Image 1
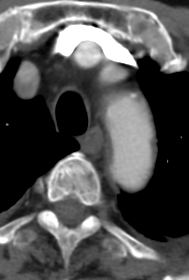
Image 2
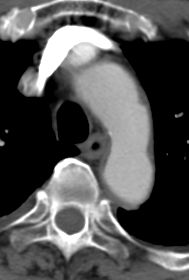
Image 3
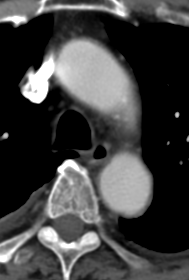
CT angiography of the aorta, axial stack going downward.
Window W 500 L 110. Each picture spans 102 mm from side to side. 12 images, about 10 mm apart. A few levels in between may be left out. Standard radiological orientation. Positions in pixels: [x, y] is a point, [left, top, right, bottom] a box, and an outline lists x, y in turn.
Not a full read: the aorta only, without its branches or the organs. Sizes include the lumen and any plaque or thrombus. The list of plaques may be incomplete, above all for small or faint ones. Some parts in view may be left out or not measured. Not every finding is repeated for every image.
Image 2. Aortic arch outline [73, 48, 89, 49, 94, 65, 117, 65, 131, 79, 137, 102, 146, 110, 146, 156, 151, 179, 139, 201, 123, 199, 107, 183, 105, 169, 112, 138, 76, 85, 84, 67, 66, 60]: not aneurysmal, dissected or narrowed, seen along its length, about 26 mm in width.
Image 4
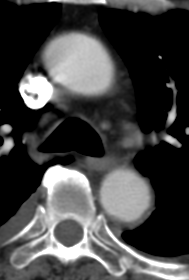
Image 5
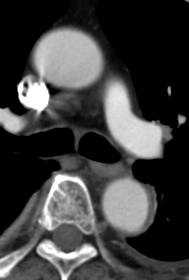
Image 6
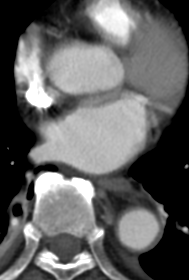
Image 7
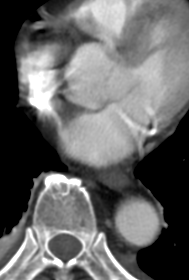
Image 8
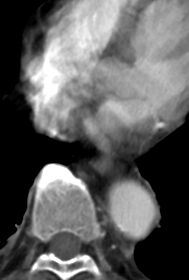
Image 8. Descending thoracic aorta [111, 183, 153, 236]: single lumen, without aneurysm or stenosis, short axis about 23 mm (oblique cut).
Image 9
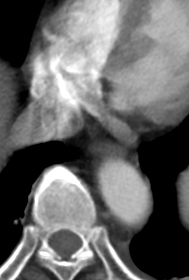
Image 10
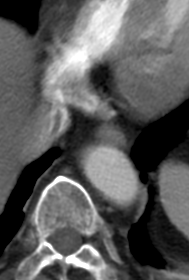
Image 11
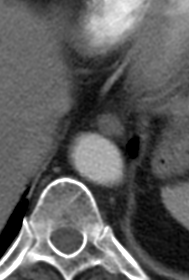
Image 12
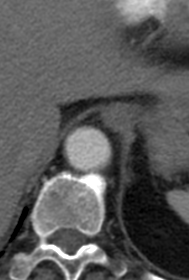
Image 9. Descending thoracic aorta [100, 162, 147, 221]: single lumen, without aneurysm or stenosis, about 23 mm wide, cut at a slant.
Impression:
No aneurysm, dissection or stenosis on these images.